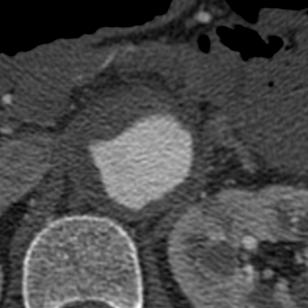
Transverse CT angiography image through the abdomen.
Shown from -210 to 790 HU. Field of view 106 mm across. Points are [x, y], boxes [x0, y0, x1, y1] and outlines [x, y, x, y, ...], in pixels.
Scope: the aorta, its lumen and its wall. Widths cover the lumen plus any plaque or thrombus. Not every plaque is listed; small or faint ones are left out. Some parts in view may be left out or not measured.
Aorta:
Abdominal aorta [74, 92, 194, 214]: aneurysm, about 42 mm across. Patent lumen: [139, 166], about 410 HU. Non-calcified plaque or thrombus: outline [124, 92, 143, 92, 166, 102, 186, 124, 185, 128, 180, 128, 169, 115, 150, 115, 116, 138, 89, 147, 95, 165, 100, 168, 108, 196, 136, 209, 135, 214, 119, 214, 98, 205, 82, 189, 74, 171, 78, 126, 94, 106], on the right anterior side; outline [180, 182, 185, 183, 184, 189, 168, 205, 147, 214, 138, 213, 146, 202, 160, 198], on the left posterior side.
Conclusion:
Aneurysm of the abdominal aorta. Non-calcified plaque or thrombus.